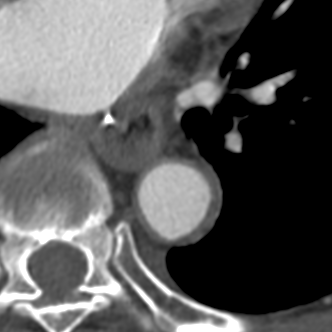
Transverse CT angiogram image through the chest.
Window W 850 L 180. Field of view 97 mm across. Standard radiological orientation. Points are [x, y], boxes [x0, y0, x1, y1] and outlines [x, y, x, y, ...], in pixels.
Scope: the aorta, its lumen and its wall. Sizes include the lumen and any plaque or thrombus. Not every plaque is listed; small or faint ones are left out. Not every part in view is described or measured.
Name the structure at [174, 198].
Lumen of the descending aorta.
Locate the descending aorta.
[138, 161, 213, 239].
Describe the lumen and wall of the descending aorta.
Lumen: about 370 HU.
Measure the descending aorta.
Diameter about 22 mm.
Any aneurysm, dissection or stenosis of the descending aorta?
Single lumen, without aneurysm or stenosis.